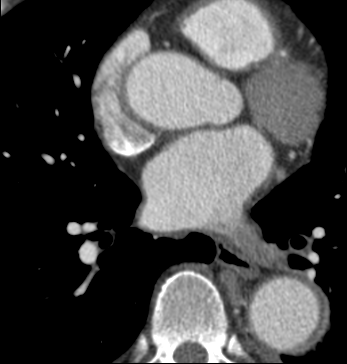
Axial CT angiography image of the chest.
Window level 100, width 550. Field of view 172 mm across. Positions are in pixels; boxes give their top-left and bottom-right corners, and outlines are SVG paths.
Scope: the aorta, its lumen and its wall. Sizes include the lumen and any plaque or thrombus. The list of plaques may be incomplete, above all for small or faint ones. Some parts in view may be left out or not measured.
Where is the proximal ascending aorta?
Outline M159 52L182 55L217 77L228 81L240 95L239 111L225 122L206 121L185 127L159 126L142 118L130 106L127 97V79L133 66L144 55Z.
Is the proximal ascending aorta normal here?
Slightly wide (borderline), with no dissection or stenosis.
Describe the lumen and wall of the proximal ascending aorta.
Lumen: about 230 HU.
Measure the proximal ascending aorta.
Short axis about 35 mm (oblique cut).
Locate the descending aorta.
Outline M282 277H295L309 283L320 294L325 307V321L320 334L309 345L295 351H282L268 345L257 334L251 318V306L256 294L271 281Z.
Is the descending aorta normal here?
Aneurysmal.
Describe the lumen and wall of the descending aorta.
Lumen: near 210 HU. Non-calcified plaque or thrombus: outline M302 280L309 283L323 299L325 321L320 334L309 345L291 351L293 346L306 339L318 320L317 299L313 292L301 282Z, along the left wall, near 40 HU.
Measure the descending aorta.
About 37 mm across.